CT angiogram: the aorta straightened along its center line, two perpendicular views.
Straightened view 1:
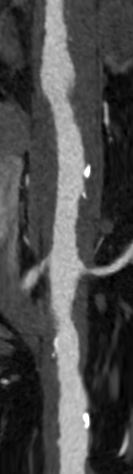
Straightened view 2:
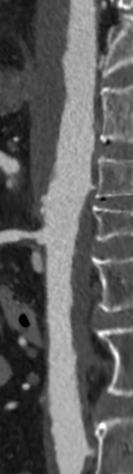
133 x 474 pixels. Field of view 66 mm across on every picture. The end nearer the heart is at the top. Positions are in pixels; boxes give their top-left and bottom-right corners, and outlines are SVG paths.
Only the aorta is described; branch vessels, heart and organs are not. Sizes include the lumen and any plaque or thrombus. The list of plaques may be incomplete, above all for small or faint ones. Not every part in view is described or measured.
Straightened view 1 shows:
Aorta from the descending thoracic part to the abdominal part x1=31 y1=0 x2=100 y2=473: non-enhancing thickening of the wall that narrows the lumen, greatest width here about 32 mm. Contrast-filled lumen: outline M46 0L62 2L74 73L66 97L83 150L74 232L84 270L75 281L70 319L86 397L79 421L88 439L84 473H60L57 442V364L70 359L57 356L68 339L56 328L46 260L59 169L54 114L40 77Z. Wall thickening: (x=46, y=159); (x=52, y=402); (x=82, y=52). Wall calcification: (x=56, y=344); (x=86, y=417); (x=87, y=171).
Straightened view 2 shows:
Aorta from the descending thoracic part to the abdominal part x1=29 y1=0 x2=102 y2=473: non-enhancing thickening of the wall that narrows the lumen, up to about 32 mm wide on this picture. Contrast-filled lumen: (x=70, y=179). Wall thickening: (x=51, y=35); (x=80, y=271).
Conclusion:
Non-enhancing wall thickening of the descending thoracic aorta and abdominal aorta. Aortic wall calcification.